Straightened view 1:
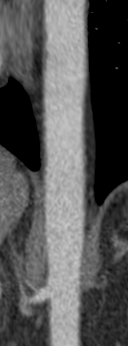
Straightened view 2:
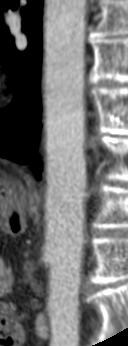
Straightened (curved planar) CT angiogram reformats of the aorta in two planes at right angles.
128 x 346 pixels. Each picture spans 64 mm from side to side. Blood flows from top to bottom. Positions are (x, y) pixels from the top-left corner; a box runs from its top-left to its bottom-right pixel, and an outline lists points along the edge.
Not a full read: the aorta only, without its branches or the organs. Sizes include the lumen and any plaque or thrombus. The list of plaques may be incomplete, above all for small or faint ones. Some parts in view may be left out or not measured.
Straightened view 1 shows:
Aorta from the descending thoracic part to the abdominal part outline (44, 0) (86, 0) (78, 345) (52, 345) (52, 307) (46, 288) (44, 37) (40, 25): single lumen, without aneurysm or stenosis, up to about 22 mm wide on this picture. Non-calcified plaque or thrombus: (43, 29); (45, 56).
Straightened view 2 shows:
Aorta from the descending thoracic part to the abdominal part outline (44, 0) (86, 0) (82, 48) (83, 69) (87, 70) (83, 75) (87, 144) (77, 345) (51, 345) (51, 278) (43, 259) (48, 189) (40, 87) (45, 62): single lumen, without aneurysm or stenosis, up to about 22 mm wide on this picture.
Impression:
No aneurysm, dissection or stenosis here. Atherosclerosis, with non-calcified plaque or thrombus.